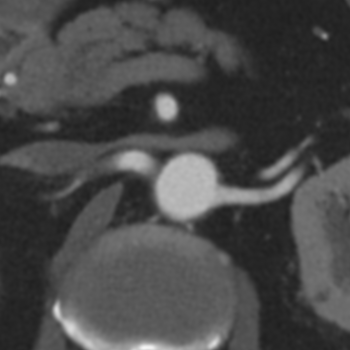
CT angiography of the abdomen, axial slice.
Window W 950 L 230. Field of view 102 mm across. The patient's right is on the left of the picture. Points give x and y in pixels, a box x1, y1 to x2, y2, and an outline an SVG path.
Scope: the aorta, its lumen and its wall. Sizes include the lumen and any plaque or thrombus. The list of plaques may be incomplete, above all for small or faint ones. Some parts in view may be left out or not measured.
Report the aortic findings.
[{"segment": "abdominal aorta", "location": "x1=156 y1=154 x2=222 y2=217", "finding": "single lumen, without aneurysm or stenosis", "size": "19 x 18 mm"}]